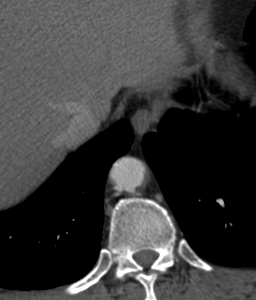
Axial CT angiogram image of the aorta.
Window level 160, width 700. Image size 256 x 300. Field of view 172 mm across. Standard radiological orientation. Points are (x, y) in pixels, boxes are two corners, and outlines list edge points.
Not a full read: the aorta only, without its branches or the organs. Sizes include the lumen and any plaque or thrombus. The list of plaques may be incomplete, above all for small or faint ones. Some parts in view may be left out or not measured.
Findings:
Aorta (109, 158)-(149, 195): not aneurysmal, dissected or narrowed, measuring 28 by 26 mm. Patent lumen: outline (122, 158) (135, 159) (139, 161) (144, 168) (142, 179) (140, 183) (134, 187) (133, 191) (124, 188) (121, 190) (117, 189) (115, 187) (117, 184) (111, 176) (114, 165). Non-calcified plaque or thrombus: (112, 183), on the right side; outline (146, 167) (149, 172) (149, 182) (142, 192) (136, 195) (122, 195) (115, 191) (124, 189) (133, 192) (135, 187) (141, 183), on the left posterior side.
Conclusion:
No aneurysm, dissection or stenosis here. Non-calcified plaque or thrombus.